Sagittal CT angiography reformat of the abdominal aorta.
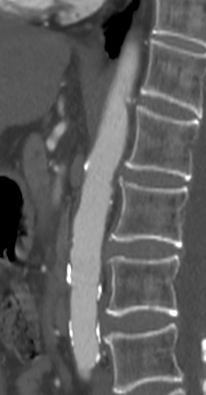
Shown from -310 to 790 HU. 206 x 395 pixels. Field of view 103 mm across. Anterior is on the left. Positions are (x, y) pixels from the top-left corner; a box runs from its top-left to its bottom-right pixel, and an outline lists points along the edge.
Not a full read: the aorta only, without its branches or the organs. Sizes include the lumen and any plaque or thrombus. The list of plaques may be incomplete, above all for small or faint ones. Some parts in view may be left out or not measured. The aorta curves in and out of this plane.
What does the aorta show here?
Aorta from the diaphragm to the abdominal part outline (127, 49) (134, 51) (135, 62) (121, 154) (108, 182) (112, 201) (99, 244) (101, 289) (94, 302) (94, 317) (101, 324) (97, 350) (67, 325) (72, 317) (72, 288) (65, 275) (72, 262) (71, 238) (86, 166) (107, 110) (102, 106) (109, 104): no aneurysm, dissection or stenosis, up to about 16 mm wide on this picture. Wall calcification: (69, 270); (70, 324); (86, 166); (97, 331); (99, 289).